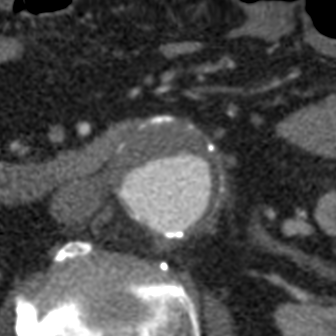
CT angiogram of the abdomen, axial slice.
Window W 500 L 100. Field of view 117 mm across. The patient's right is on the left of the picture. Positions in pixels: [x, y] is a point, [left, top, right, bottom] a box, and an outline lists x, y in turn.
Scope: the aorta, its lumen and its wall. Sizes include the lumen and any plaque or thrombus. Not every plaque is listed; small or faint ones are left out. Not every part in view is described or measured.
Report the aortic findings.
[{"segment": "abdominal aorta", "location": "outline [157, 114, 173, 114, 193, 121, 215, 143, 225, 172, 225, 185, 217, 193, 211, 209, 177, 237, 164, 237, 136, 226, 118, 208, 111, 189, 112, 162, 120, 139, 146, 117]", "finding": "aneurysm", "size": "42 x 39 mm", "lumen": "[172, 191], on the posterior side", "non-calcified plaque or thrombus": "outline [176, 119, 207, 135, 207, 144, 221, 162, 219, 189, 209, 204, 208, 163, 190, 153, 136, 166, 123, 177, 117, 195, 138, 221, 148, 225, 144, 230, 128, 220, 114, 200, 112, 162, 118, 147, 128, 141, 126, 135, 138, 125, 146, 129, 149, 122, 165, 125], along the anterior wall", "wall calcification": "[179, 234], along the posterior wall"}]